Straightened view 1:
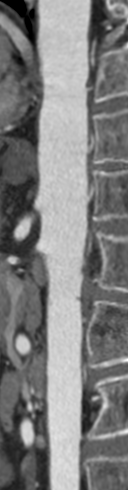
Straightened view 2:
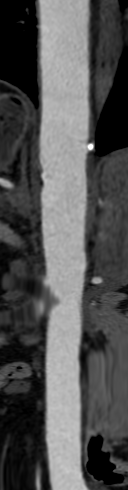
Straightened (curved planar) CT angiography reformats of the aorta in two planes at right angles.
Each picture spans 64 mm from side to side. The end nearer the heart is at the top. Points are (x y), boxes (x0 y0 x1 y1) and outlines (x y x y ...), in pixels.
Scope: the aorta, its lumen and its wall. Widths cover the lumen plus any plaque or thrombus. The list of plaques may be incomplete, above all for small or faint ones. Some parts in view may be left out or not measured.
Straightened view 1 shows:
Aorta from the descending thoracic part to the abdominal part (35 0 89 489): no aneurysm, dissection or stenosis, greatest width here about 24 mm.
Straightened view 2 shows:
Aorta from the descending thoracic part to the abdominal part (37 0 93 489): no aneurysm, dissection or stenosis, greatest width here about 25 mm. Non-calcified wall material: (89 159); (90 134). Calcified plaque: (90 146).
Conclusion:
No aneurysm, dissection or stenosis here. Atherosclerosis, with calcified and non-calcified wall material.